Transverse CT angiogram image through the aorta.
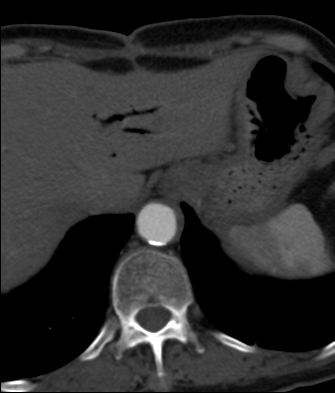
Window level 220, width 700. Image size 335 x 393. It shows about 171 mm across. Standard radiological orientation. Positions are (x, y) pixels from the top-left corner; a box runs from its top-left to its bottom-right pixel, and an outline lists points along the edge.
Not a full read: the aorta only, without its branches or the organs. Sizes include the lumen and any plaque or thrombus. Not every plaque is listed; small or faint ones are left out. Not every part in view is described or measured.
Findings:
Aorta (138, 200)-(181, 245): not aneurysmal, dissected or narrowed, about 23 mm across. Contrast-filled lumen: (156, 221), near 330 HU. Non-calcified wall material: (173, 207), on the left anterior side, about 50 HU. Calcified plaque: (153, 242), on the posterior side.
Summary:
No aneurysm, dissection or stenosis here. Atherosclerosis, with calcified plaque and non-calcified plaque or thrombus.